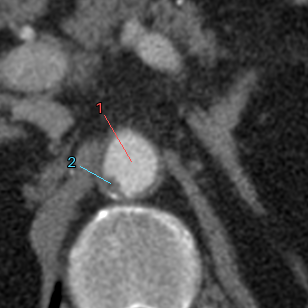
Axial CT angiogram image of the aorta.
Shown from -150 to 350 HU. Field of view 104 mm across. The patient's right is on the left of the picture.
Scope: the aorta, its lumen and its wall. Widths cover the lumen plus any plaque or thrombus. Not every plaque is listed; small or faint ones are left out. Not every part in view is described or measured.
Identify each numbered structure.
1. Patent lumen of the aorta.
2. Non-calcified plaque or thrombus in the aorta.
No aneurysm, dissection or stenosis here. Non-calcified plaque or thrombus.